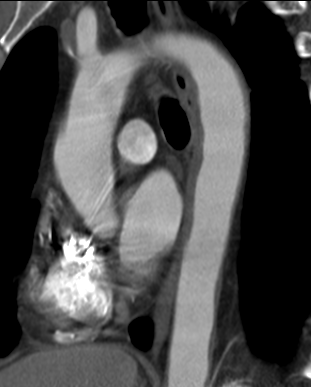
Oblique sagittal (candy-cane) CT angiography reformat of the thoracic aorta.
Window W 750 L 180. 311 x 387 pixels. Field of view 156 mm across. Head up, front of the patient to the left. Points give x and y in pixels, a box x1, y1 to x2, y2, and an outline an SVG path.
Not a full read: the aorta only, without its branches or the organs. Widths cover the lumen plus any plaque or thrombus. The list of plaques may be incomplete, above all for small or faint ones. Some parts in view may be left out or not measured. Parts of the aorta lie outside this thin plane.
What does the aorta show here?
Ascending aorta x1=54 y1=50 x2=139 y2=187: not aneurysmal, dissected or narrowed, up to about 28 mm wide on this picture.
Aorta from the arch to the diaphragm outline M165 36H185L212 46L232 68L244 109L241 167L212 293L207 372L202 386H169L179 280L195 218L196 183L204 159L205 134L199 88L191 69L182 59L164 52L159 45L156 49V40Z: no aneurysm, dissection or stenosis, up to about 22 mm wide on this picture.